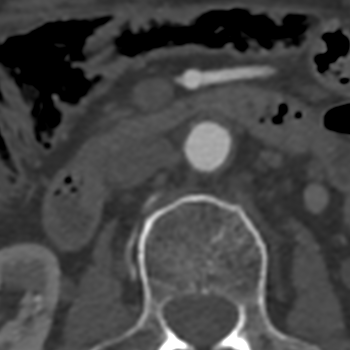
Transverse CT angiogram image through the abdomen.
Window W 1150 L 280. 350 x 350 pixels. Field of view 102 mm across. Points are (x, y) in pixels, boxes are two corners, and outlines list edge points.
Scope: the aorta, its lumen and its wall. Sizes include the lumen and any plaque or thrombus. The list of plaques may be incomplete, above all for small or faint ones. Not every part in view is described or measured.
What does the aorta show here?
[{"segment": "abdominal aorta", "location": "(184, 122)-(229, 170)", "finding": "single lumen, without aneurysm or stenosis", "size": "measuring 15 by 13 mm"}]